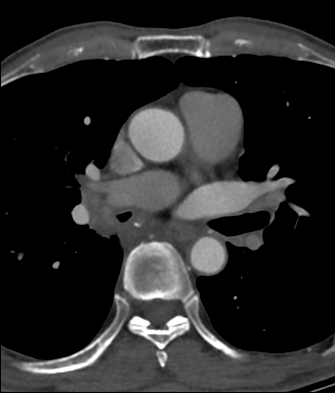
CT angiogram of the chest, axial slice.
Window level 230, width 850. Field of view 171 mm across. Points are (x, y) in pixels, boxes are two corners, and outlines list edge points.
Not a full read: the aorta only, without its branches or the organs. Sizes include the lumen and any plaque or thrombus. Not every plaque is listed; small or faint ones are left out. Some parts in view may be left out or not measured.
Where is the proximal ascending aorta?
(128, 109)-(184, 160).
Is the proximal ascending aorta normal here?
Not aneurysmal, dissected or narrowed.
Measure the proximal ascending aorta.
About 28 mm across.
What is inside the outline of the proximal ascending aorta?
Contrast-filled lumen: about 340 HU.
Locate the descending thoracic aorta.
(191, 237)-(224, 273).
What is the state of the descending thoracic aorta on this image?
Not aneurysmal, dissected or narrowed.
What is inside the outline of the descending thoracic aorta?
Contrast-filled lumen: about 360 HU.
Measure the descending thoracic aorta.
Diameter about 18 mm.